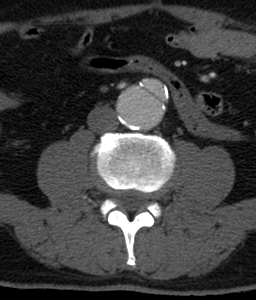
CT angiography of the abdomen, axial slice.
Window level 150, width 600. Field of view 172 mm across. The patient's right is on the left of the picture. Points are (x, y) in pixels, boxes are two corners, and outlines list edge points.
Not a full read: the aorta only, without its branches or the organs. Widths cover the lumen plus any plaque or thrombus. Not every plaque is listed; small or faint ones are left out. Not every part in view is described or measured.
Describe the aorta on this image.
Abdominal aorta (115, 78)-(169, 132): dissection, 40 x 32 mm. True lumen: outline (150, 79) (156, 79) (162, 85) (161, 87) (163, 88) (166, 99) (164, 101) (159, 98) (158, 95) (143, 86) (142, 82), on the left anterior side, about 190 HU. False lumen: outline (138, 85) (141, 89) (154, 96) (155, 99) (158, 99) (162, 104) (160, 106) (163, 114) (160, 115) (161, 117) (158, 122) (146, 129) (138, 125) (128, 127) (124, 123) (124, 120) (127, 118) (123, 114) (120, 115) (116, 110) (119, 98) (123, 95) (124, 91), about 190 HU. Calcified plaque: (121, 120), on the right posterior side; (134, 128), on the posterior side; (141, 84), on the anterior side; (163, 107), along the left wall; (166, 92), along the left anterior wall.